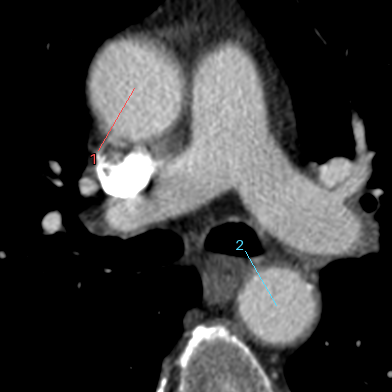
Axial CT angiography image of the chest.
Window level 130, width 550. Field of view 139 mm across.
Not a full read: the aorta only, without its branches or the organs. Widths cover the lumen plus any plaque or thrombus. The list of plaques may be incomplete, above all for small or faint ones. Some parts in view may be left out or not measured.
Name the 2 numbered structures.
1. Lumen of the ascending aorta.
2. Lumen of the descending thoracic aorta.
No aneurysm, dissection or stenosis here.